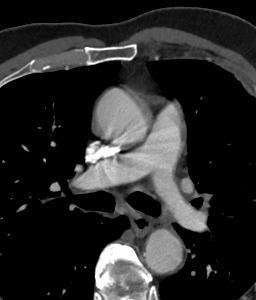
Transverse CT angiography image through the chest.
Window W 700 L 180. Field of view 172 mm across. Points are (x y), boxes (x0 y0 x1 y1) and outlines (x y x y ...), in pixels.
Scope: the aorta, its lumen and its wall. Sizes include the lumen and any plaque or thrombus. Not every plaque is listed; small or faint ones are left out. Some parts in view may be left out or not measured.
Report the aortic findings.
Ascending aorta (98 88 146 146): single lumen, without aneurysm or stenosis, short axis about 32 mm (oblique cut). Lumen: near 280 HU.
Descending thoracic aorta (141 229 185 273): single lumen, without aneurysm or stenosis, diameter about 30 mm. Lumen: outline (163 230 168 232 179 243 181 249 177 255 180 257 180 260 178 262 174 260 172 262 175 265 171 269 157 271 148 264 146 260 147 257 144 253 147 251 146 248 151 236 157 231), near 250 HU. Non-calcified plaque or thrombus: (145 243), on the right anterior side; (182 246), along the left wall.